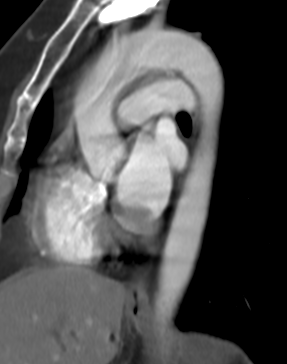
CT angiography, oblique sagittal view along the aortic arch.
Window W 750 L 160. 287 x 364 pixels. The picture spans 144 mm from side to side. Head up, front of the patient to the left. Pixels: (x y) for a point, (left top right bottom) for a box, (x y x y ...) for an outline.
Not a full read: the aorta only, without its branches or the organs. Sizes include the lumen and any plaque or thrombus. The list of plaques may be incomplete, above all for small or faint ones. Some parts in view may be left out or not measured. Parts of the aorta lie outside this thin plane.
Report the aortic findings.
Aorta from the ascending part to the descending thoracic part outline (156 20 164 30 201 42 221 80 209 139 213 159 205 216 187 280 164 323 163 255 201 152 201 97 181 71 149 71 113 102 110 121 121 138 78 138 73 115 80 85 113 37 140 32): unremarkable, greatest width here about 22 mm.